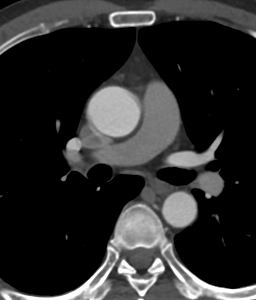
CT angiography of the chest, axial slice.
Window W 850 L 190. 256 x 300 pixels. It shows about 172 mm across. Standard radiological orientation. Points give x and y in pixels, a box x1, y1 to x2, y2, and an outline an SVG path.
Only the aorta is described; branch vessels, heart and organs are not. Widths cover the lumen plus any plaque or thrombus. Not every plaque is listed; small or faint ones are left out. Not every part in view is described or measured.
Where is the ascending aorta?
x1=88 y1=87 x2=139 y2=136.
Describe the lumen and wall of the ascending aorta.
Lumen: near 370 HU.
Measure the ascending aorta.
Diameter about 34 mm.
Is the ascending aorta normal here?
Single lumen, without aneurysm or stenosis.
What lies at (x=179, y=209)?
Lumen of the descending aorta.
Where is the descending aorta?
x1=163 y1=192 x2=195 y2=226.
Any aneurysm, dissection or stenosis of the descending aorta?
Not aneurysmal, dissected or narrowed.
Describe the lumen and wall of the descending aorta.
Lumen: near 340 HU.
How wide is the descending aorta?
Diameter about 23 mm.